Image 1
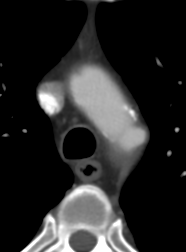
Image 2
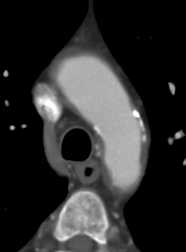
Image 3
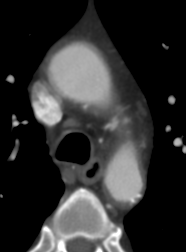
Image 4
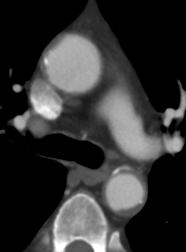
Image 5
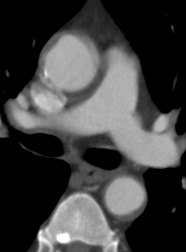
CT angiography of the aorta, axial stack going downward.
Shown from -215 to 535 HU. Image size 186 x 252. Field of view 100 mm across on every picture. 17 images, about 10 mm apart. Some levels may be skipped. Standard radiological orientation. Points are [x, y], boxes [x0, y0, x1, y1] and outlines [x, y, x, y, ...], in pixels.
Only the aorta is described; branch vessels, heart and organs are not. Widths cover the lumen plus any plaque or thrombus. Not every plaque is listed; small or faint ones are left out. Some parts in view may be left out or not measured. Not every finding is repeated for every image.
Image 5. Ascending aorta [39, 31, 98, 90]: not aneurysmal, dissected or narrowed, 33 x 31 mm. Non-calcified wall material: [50, 44], on the right anterior side; [82, 37], on the left anterior side. Calcified plaque: [46, 74], on the right posterior side. Descending thoracic aorta [103, 176, 145, 219]: not aneurysmal, dissected or narrowed, diameter about 23 mm. Non-calcified wall material: [130, 215], along the left posterior wall.
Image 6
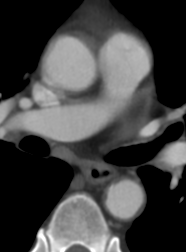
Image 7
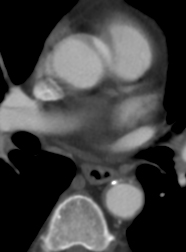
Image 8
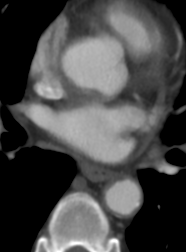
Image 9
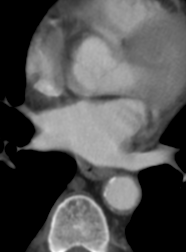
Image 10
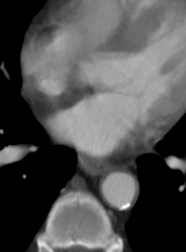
Image 9. Descending thoracic aorta [101, 173, 139, 211]: single lumen, without aneurysm or stenosis, measuring 21 by 21 mm. Patent lumen: [122, 193].
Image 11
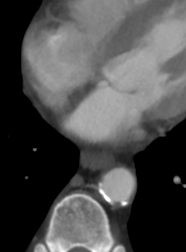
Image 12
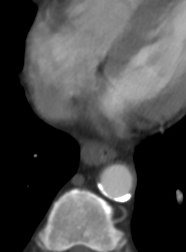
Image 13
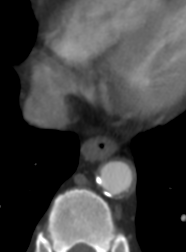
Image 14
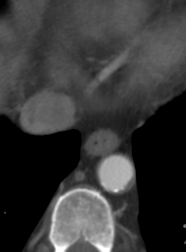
Image 12. Descending thoracic aorta [98, 162, 135, 201]: no aneurysm, dissection or stenosis, about 21 mm across. Patent lumen: [117, 179]. Non-calcified wall material: [132, 173], on the left anterior side; [133, 186], on the left side. Calcified plaque: [125, 198], along the posterior wall.
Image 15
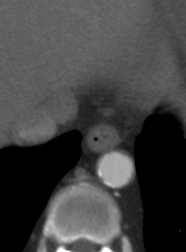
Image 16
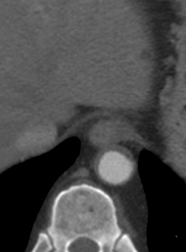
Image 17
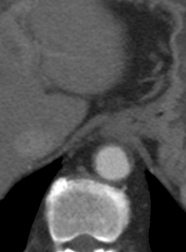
Image 15. Descending thoracic aorta [96, 148, 134, 187]: not aneurysmal, dissected or narrowed, diameter about 21 mm. Patent lumen: [116, 168]. Non-calcified wall material: [123, 152], on the left anterior side.
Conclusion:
No aneurysm, dissection or stenosis on these images. Atherosclerosis, with calcified plaque and non-calcified plaque or thrombus.